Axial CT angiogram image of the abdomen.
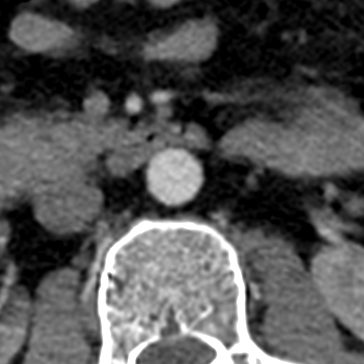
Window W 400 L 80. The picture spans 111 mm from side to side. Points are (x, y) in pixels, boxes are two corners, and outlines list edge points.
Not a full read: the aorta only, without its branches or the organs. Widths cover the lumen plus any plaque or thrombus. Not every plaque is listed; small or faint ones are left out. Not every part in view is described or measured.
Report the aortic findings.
[{"segment": "abdominal aorta", "location": "outline (167, 148) (182, 148) (200, 168) (198, 189) (181, 202) (164, 202) (149, 189) (151, 158)", "finding": "no aneurysm, dissection or stenosis", "size": "about 16 mm across"}]